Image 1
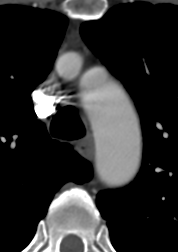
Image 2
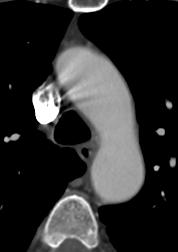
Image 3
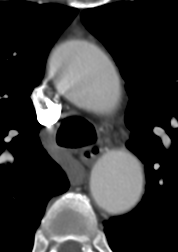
Consecutive axial CT angiography images running from head to feet.
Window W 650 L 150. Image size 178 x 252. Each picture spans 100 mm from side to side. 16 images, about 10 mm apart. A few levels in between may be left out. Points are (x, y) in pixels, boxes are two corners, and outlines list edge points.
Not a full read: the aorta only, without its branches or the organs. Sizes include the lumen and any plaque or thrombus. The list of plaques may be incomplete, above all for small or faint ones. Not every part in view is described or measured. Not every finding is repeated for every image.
Image 1. Aortic arch (83, 67)-(139, 184): no aneurysm, dissection or stenosis, cut lengthwise, about 24 mm wide.
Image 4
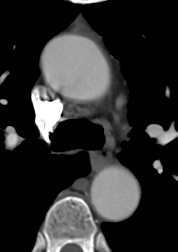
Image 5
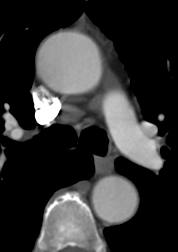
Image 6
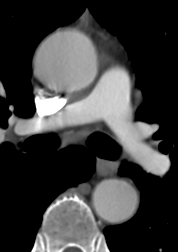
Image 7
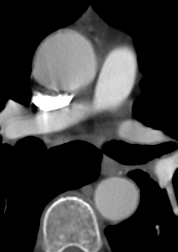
Image 7. Ascending aorta (36, 33)-(95, 90): no aneurysm, dissection or stenosis, 34 x 32 mm. Descending thoracic aorta (96, 177)-(136, 218): no aneurysm, dissection or stenosis, about 23 mm across.
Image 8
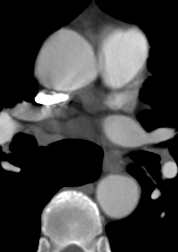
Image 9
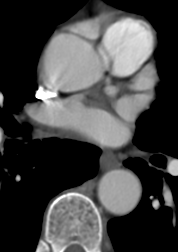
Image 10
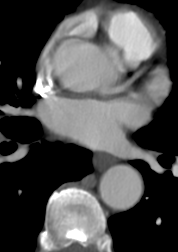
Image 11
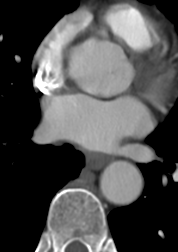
Image 11. Descending thoracic aorta (102, 162)-(140, 201): single lumen, without aneurysm or stenosis, about 22 mm across.
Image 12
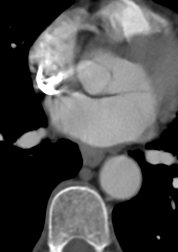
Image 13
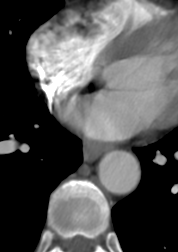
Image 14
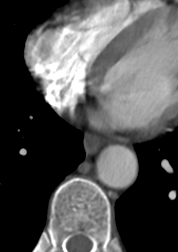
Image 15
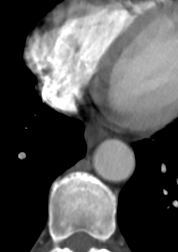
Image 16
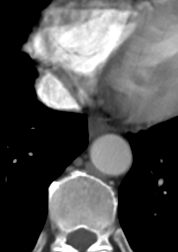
Image 13. Descending thoracic aorta (100, 152)-(136, 192): not aneurysmal, dissected or narrowed, diameter about 22 mm.
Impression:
Borderline calibre of the ascending aorta, seen from images 4 to 5. No dissection or stenosis on these images.